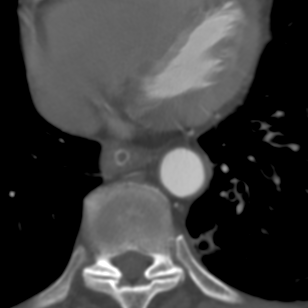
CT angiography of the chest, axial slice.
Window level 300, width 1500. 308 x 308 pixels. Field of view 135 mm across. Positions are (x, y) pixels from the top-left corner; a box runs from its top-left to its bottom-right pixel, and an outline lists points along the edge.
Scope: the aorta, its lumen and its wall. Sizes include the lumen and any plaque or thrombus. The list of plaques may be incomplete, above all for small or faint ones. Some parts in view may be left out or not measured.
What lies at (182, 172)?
Patent lumen of the descending aorta.
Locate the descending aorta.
Outline (176, 148) (195, 152) (203, 163) (203, 185) (188, 196) (175, 196) (159, 177) (159, 167) (164, 155).
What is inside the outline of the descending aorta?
Patent lumen: about 660 HU.
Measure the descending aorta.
Measuring 22 by 20 mm.
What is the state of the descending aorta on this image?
No aneurysm, dissection or stenosis.